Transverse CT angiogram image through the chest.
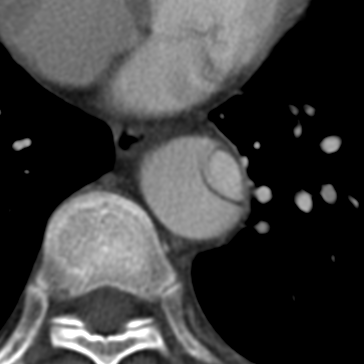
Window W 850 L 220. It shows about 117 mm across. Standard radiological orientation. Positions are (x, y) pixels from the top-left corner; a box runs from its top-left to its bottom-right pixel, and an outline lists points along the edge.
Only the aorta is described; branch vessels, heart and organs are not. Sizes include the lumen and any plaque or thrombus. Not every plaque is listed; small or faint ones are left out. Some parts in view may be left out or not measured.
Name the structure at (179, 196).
False lumen of the descending thoracic aorta.
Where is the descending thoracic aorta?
(143, 138)-(240, 237).
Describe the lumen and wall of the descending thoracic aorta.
True lumen: outline (217, 150) (229, 154) (238, 165) (238, 199) (214, 189) (203, 173) (201, 161) (210, 159), along the left anterior wall, about 330 HU. False lumen: (179, 196), about 290 HU.
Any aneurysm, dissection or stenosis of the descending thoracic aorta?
Dissection.
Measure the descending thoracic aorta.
33 x 30 mm.